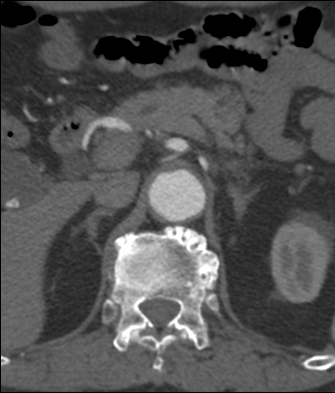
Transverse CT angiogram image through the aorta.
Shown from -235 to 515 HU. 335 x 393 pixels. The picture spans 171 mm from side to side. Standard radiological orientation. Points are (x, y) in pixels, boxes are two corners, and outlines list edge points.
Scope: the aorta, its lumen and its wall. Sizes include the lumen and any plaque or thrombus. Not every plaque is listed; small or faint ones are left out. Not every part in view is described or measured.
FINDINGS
Aorta (149, 170)-(203, 219): mild dilatation, measuring 28 by 25 mm.
IMPRESSION
Mild dilatation of the aorta.